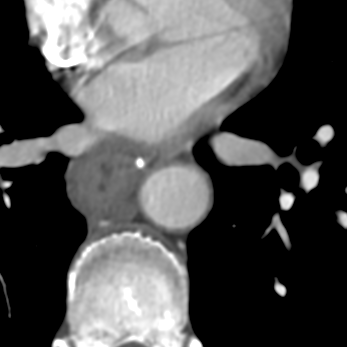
Axial CT angiography image of the chest.
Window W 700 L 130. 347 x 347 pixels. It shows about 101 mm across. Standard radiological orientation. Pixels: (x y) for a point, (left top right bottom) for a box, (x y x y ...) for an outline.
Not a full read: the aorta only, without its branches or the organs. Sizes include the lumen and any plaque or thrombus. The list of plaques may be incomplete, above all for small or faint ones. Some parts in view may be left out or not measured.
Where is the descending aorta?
Outline (168 167 194 169 206 186 203 212 182 228 156 223 142 206 142 186 155 171).
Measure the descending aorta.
About 19 mm across.
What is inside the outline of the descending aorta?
Contrast-filled lumen: near 270 HU.
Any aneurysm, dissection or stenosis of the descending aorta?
Single lumen, without aneurysm or stenosis.